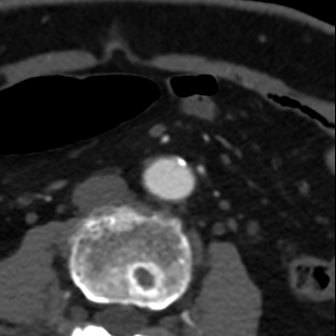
Axial CT angiography image of the abdomen.
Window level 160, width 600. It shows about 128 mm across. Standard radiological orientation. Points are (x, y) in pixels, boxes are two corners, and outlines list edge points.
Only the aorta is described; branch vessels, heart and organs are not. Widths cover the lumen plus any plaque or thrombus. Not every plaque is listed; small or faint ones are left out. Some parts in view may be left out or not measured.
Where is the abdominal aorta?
Outline (162, 155) (173, 155) (176, 162) (189, 171) (192, 187) (183, 196) (165, 198) (146, 184) (147, 170).
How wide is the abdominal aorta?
18 x 15 mm.
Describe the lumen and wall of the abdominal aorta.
Patent lumen: near 290 HU.
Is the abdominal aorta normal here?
No aneurysm, dissection or stenosis.